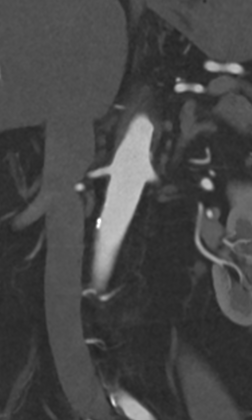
Coronal CT angiogram reformat of the abdominal aorta.
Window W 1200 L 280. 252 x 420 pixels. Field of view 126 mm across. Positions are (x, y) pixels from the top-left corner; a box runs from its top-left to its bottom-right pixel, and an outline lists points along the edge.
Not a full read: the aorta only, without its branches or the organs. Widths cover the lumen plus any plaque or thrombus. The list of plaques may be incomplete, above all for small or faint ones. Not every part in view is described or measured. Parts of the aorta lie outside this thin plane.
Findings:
Abdominal aorta outline (138, 117) (144, 117) (151, 124) (149, 164) (152, 172) (142, 184) (108, 271) (98, 277) (95, 269) (98, 219) (111, 180) (108, 169): single lumen, without aneurysm or stenosis, up to about 19 mm wide on this picture. Calcified plaque: (99, 221).
Summary:
No aneurysm, dissection or stenosis here. Atherosclerosis, with aortic wall calcification.